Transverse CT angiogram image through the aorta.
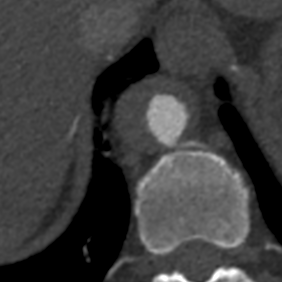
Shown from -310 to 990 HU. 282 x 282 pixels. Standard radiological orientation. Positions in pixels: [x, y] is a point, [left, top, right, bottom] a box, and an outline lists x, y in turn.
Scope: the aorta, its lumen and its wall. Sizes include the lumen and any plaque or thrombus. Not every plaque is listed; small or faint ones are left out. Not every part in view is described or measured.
Aorta:
Aorta [117, 86, 187, 147]: dissected, with a true and a false lumen. True lumen: outline [155, 95, 170, 95, 185, 107, 187, 117, 172, 146, 161, 142, 149, 128, 147, 110], along the left wall. False lumen: [132, 117], on the right side, near 50 HU.
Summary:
Dissection of the aorta.